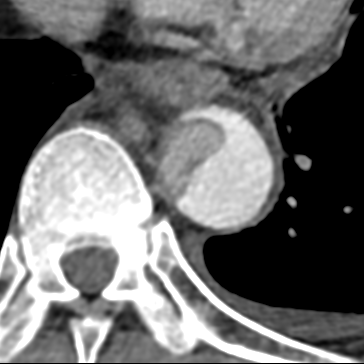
Axial CT angiography image of the chest.
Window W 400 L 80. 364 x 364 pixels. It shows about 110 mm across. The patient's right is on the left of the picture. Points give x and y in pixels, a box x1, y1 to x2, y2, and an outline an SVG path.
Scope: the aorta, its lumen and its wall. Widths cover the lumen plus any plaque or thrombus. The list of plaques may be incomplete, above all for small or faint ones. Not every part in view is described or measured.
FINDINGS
Descending thoracic aorta x1=161 y1=108 x2=273 y2=228: dissection, diameter about 35 mm. True lumen: outline M202 123L215 130L218 152L208 160L190 156L178 172L179 176L186 174L187 181L178 188L167 184L161 162L170 142L185 127L191 132L193 126Z, on the right anterior side, near 130 HU. False lumen: (x=228, y=188), about 210 HU.
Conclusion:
Dissection of the descending thoracic aorta.